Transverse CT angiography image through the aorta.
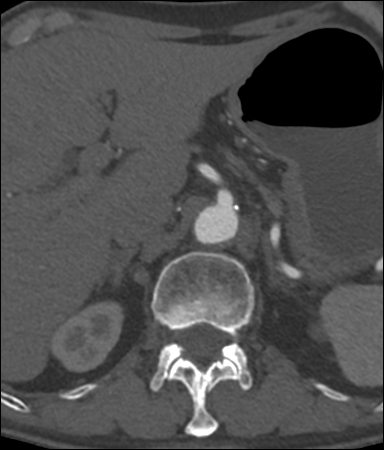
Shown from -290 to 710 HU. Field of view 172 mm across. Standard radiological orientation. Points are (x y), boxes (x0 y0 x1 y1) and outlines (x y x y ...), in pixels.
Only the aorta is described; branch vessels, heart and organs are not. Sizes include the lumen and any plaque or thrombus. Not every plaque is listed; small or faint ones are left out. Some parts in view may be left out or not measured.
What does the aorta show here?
[{"segment": "aorta", "location": "outline (210 207 222 207 236 218 236 228 230 236 221 240 201 240 198 237 197 220 200 214)", "finding": "no aneurysm, dissection or stenosis", "size": "19 x 15 mm", "patent lumen": "near 400 HU"}]